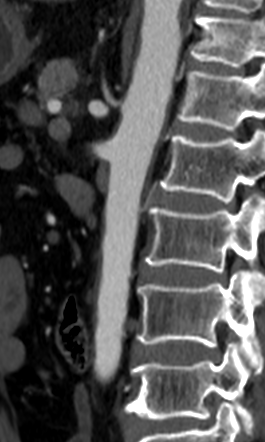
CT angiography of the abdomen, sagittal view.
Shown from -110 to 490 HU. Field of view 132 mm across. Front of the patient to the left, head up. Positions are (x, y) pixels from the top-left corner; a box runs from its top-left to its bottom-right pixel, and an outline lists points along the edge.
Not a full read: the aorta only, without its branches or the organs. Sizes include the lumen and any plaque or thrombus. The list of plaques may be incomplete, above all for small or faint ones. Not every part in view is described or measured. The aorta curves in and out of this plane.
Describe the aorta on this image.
Aorta from the descending thoracic part to the abdominal part outline (145, 0) (179, 0) (185, 5) (185, 17) (178, 24) (178, 46) (170, 90) (138, 196) (118, 358) (110, 373) (99, 373) (95, 326) (99, 303) (95, 292) (103, 275) (112, 170) (109, 160) (113, 140) (124, 118) (123, 102) (128, 98) (140, 58): not aneurysmal, dissected or narrowed, up to about 20 mm wide on this picture. Non-calcified plaque or thrombus: outline (180, 4) (185, 5) (185, 17) (181, 23) (176, 17), about 40 HU.